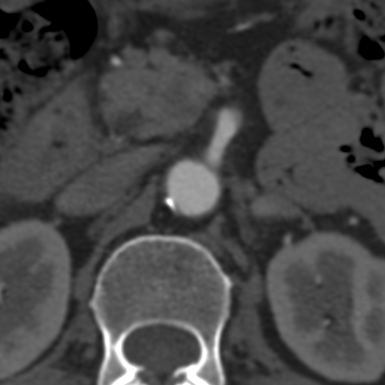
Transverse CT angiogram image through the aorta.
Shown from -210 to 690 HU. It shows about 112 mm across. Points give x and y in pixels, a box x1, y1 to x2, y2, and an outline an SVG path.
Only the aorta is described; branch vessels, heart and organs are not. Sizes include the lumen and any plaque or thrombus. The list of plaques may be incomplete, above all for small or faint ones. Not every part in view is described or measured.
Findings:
Aorta x1=167 y1=161 x2=219 y2=215: no aneurysm, dissection or stenosis, measuring 17 by 15 mm. Wall calcification: (x=169, y=201), on the right posterior side.
Impression:
No aneurysm, dissection or stenosis here. Atherosclerosis, with calcified plaque.